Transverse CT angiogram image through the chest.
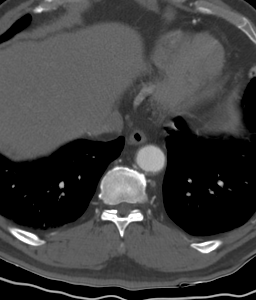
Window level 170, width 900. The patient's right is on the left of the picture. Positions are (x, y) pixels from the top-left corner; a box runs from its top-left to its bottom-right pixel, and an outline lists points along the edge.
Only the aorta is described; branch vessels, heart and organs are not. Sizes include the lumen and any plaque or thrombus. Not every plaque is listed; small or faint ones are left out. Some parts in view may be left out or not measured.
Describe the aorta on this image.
Descending aorta (135, 146)-(163, 173): single lumen, without aneurysm or stenosis. Contrast-filled lumen: about 330 HU. Non-calcified plaque or thrombus: (136, 155), on the right anterior side; (145, 172), along the right posterior wall.